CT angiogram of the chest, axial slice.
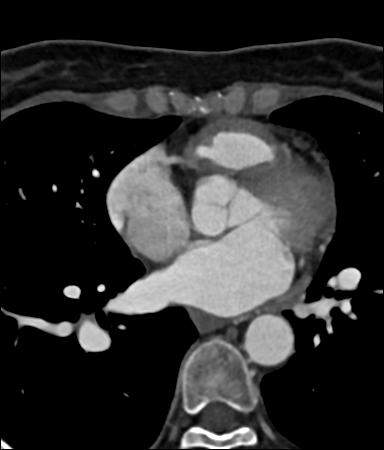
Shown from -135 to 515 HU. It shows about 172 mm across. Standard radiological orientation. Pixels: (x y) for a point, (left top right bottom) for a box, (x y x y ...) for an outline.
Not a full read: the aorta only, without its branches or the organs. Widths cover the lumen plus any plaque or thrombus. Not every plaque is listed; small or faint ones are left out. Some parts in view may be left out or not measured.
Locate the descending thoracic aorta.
Outline (264 315 279 318 291 334 290 350 275 363 253 360 246 348 249 327 257 318).
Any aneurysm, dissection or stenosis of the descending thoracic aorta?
No aneurysm, dissection or stenosis.
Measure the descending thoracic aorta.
22 x 20 mm.
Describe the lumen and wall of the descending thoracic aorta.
Contrast-filled lumen: about 310 HU.